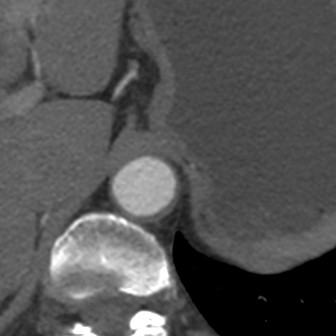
Axial CT angiogram image of the aorta.
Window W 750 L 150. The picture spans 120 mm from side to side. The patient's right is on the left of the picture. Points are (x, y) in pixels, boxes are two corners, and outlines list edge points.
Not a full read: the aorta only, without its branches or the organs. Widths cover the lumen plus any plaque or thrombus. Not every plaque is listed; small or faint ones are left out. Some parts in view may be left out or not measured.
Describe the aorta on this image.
Aorta: (112, 154)-(177, 219)
- finding: single lumen, without aneurysm or stenosis
- size: measuring 24 by 24 mm
- patent lumen: (144, 186), about 280 HU